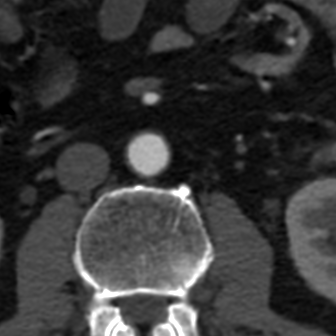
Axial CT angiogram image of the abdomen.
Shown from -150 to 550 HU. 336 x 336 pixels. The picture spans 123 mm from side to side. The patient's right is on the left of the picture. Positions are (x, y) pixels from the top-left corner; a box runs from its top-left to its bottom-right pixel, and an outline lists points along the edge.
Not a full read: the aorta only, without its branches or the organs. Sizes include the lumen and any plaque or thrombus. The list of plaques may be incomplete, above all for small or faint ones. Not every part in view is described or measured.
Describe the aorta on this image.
Abdominal aorta outline (140, 135) (155, 135) (166, 146) (166, 163) (153, 174) (142, 174) (129, 161) (129, 144): single lumen, without aneurysm or stenosis, diameter about 14 mm.